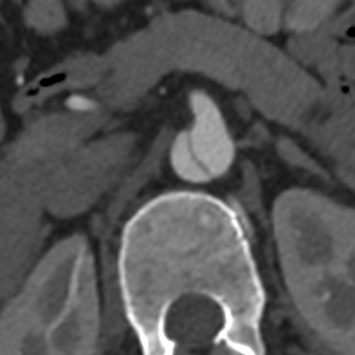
CT angiography of the abdomen, axial slice.
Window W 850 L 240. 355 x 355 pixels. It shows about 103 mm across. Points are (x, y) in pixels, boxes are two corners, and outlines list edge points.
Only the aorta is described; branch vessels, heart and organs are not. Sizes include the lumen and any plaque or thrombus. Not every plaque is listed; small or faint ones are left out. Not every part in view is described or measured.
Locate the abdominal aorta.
(173, 114)-(232, 180).
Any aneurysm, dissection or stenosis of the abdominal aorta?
Dissected, with a true and a false lumen.
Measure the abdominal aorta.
Measuring 20 by 16 mm.
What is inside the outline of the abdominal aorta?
True lumen: (209, 144). False lumen: (181, 161), along the right posterior wall, near 350 HU.